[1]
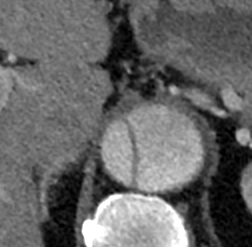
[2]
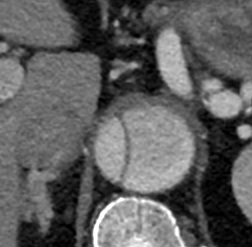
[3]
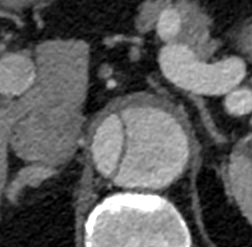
Axial CT angiography series of the aorta from top to bottom.
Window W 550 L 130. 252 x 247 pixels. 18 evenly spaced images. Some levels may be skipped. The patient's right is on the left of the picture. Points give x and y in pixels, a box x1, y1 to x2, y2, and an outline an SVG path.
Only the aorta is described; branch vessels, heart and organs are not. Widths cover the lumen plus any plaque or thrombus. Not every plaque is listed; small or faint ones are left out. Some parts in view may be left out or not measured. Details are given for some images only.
Image 3. Aorta x1=90 y1=104 x2=189 y2=189: dissected, with a true and a false lumen. True lumen: (x=107, y=146), on the right side. False lumen: (x=155, y=140), near 200 HU.
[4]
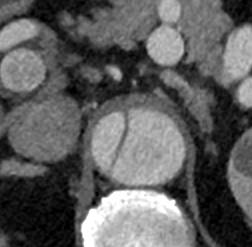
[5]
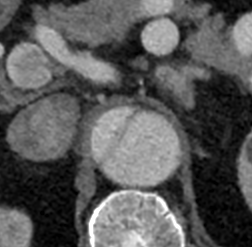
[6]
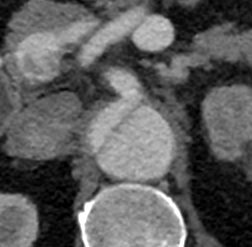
Image 6. Aorta x1=82 y1=72 x2=177 y2=181: dissected, with a true and a false lumen. True lumen: (x=106, y=124), along the right anterior wall. False lumen: (x=142, y=148), on the left posterior side, near 210 HU.
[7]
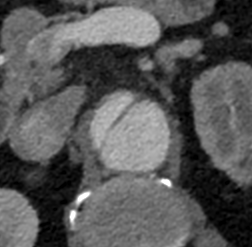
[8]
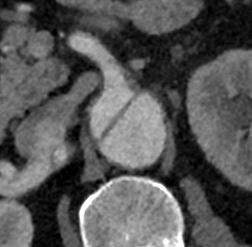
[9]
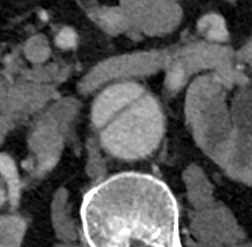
Image 8. Abdominal aorta x1=88 y1=58 x2=167 y2=167: dissection. True lumen: (x=111, y=102), along the right anterior wall. False lumen: (x=137, y=137), on the left posterior side, near 200 HU.
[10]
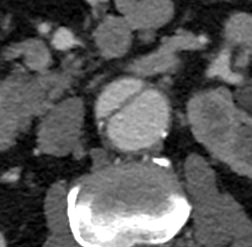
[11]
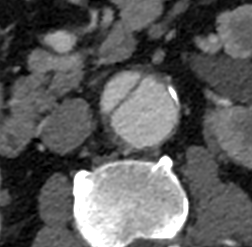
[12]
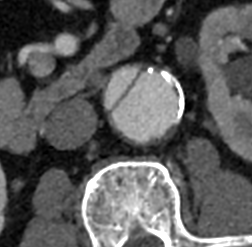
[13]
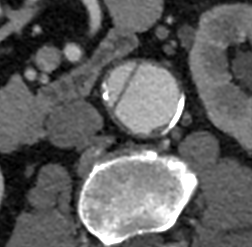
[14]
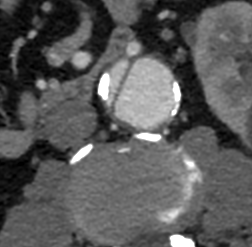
Image 13. Abdominal aorta x1=102 y1=62 x2=183 y2=135: dissected, with a true and a false lumen. True lumen: (x=120, y=73), on the right anterior side. False lumen: (x=149, y=99), near 230 HU. Wall calcification: (x=104, y=85), along the right wall; (x=105, y=96), along the right wall; (x=181, y=103), on the left posterior side.
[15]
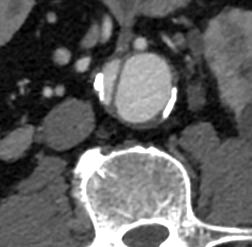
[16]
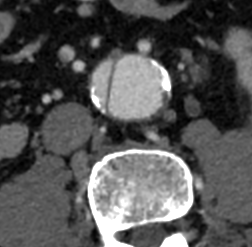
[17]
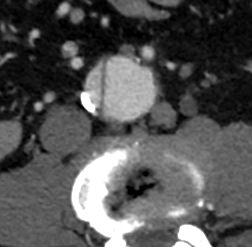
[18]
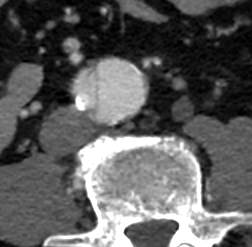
Image 17. Abdominal aorta x1=78 y1=54 x2=157 y2=121: dissected, with a true and a false lumen. True lumen: (x=93, y=84), on the right side. False lumen: (x=129, y=91), near 240 HU. Wall calcification: (x=87, y=105), on the right side.
Summary:
Dissection of the aorta, seen from images 1 to 18, widest on image 2. Calcified plaque.